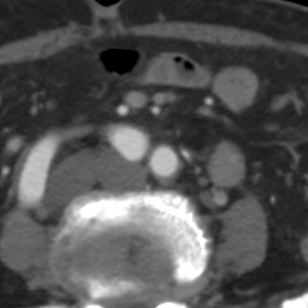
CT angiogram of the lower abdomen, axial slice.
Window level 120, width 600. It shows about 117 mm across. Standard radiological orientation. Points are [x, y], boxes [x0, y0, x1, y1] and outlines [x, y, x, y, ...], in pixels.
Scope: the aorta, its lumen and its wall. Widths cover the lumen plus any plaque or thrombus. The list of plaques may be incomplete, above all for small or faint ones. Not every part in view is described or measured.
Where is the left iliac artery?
[166, 160].
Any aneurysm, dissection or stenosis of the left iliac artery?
No dissection or stenosis seen.